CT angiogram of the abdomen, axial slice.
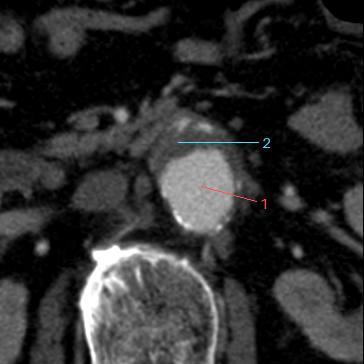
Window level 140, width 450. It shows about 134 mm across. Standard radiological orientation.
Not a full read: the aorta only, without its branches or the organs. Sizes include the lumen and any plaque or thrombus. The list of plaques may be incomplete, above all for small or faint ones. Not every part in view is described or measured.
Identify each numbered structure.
1. Contrast-filled lumen of the abdominal aorta.
2. Non-calcified plaque or thrombus in the abdominal aorta.
Aneurysm of the abdominal aorta. Calcified plaque and non-calcified plaque or thrombus.